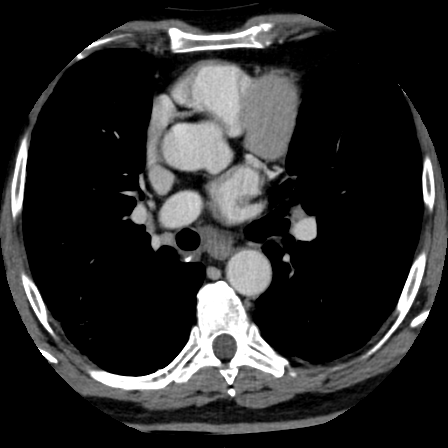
CT of the chest, axial slice.
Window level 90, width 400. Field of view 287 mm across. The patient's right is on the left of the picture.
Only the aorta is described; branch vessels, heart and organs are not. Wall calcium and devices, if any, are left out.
Aortic parts shown: proximal ascending aorta and descending thoracic aorta.
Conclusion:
This is a venous-phase CT. Attenuation in the aorta is near 180 HU. No aneurysm or dissection.